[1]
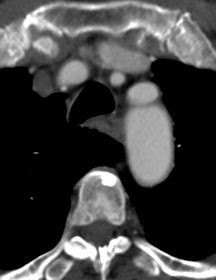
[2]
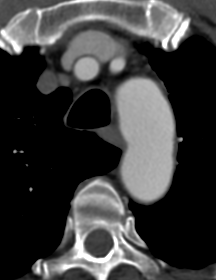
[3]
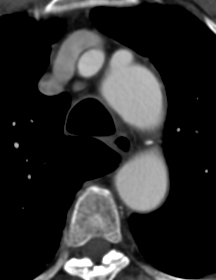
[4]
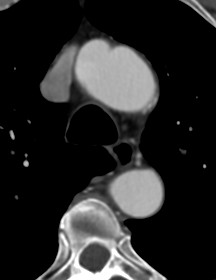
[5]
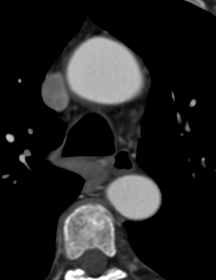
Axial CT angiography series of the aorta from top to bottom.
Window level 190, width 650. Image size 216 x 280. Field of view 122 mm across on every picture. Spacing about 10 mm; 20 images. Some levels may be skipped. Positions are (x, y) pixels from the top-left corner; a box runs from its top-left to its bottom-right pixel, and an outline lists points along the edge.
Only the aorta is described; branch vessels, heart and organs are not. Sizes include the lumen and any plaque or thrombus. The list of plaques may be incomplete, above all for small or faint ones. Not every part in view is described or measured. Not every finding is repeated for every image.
Image 1. Aortic arch outline (140, 104) (157, 107) (165, 115) (169, 125) (170, 160) (165, 172) (154, 182) (144, 182) (135, 173) (130, 162) (127, 143) (127, 117) (130, 111): single lumen, without aneurysm or stenosis, seen along its length, about 24 mm in width.
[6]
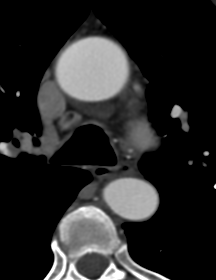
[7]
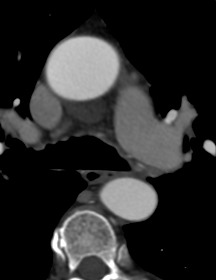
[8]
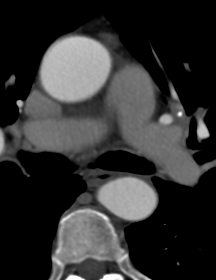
Image 8. Ascending aorta outline (67, 35) (83, 35) (97, 42) (106, 51) (109, 60) (108, 71) (102, 83) (91, 93) (75, 99) (61, 99) (54, 96) (45, 88) (41, 77) (47, 49) (53, 42): slightly wide (borderline), with no dissection or stenosis, diameter about 38 mm. Descending thoracic aorta outline (123, 178) (140, 180) (152, 190) (154, 205) (145, 216) (126, 219) (114, 213) (100, 200) (100, 191) (105, 185) (114, 182) (116, 179): single lumen, without aneurysm or stenosis, about 23 mm wide, cut at a slant.
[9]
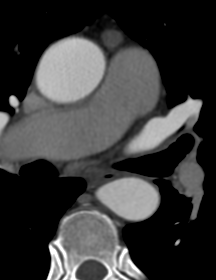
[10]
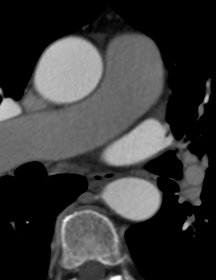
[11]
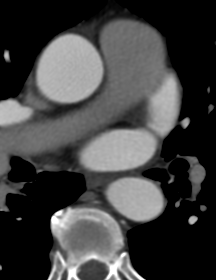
Image 9. Ascending aorta outline (67, 39) (82, 39) (93, 44) (101, 53) (103, 69) (99, 80) (86, 94) (75, 100) (62, 101) (52, 99) (40, 89) (38, 86) (38, 71) (46, 52) (54, 45): borderline calibre; not dissected or narrowed, about 36 mm across. Descending thoracic aorta outline (125, 178) (142, 180) (156, 191) (156, 205) (150, 214) (141, 219) (128, 219) (116, 213) (98, 196) (98, 192) (104, 186): not aneurysmal, dissected or narrowed, short axis about 23 mm (oblique cut).
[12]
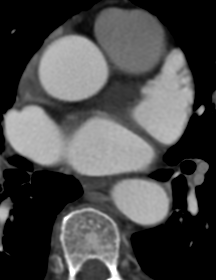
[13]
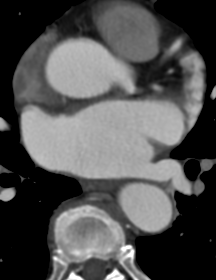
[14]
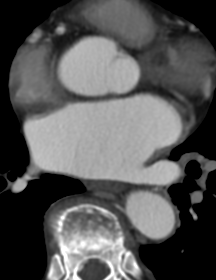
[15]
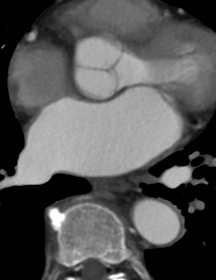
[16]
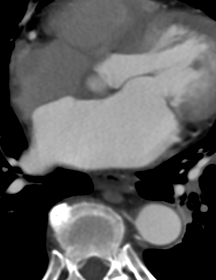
Image 12. Proximal ascending aorta outline (71, 37) (88, 40) (101, 54) (106, 68) (105, 79) (102, 83) (90, 94) (77, 99) (66, 99) (52, 94) (45, 88) (40, 77) (41, 59) (46, 51) (56, 41): borderline calibre; not dissected or narrowed, diameter about 36 mm. Descending thoracic aorta outline (124, 180) (143, 180) (158, 185) (168, 199) (165, 215) (158, 221) (151, 223) (141, 223) (131, 219) (116, 204) (114, 199) (115, 188): no aneurysm, dissection or stenosis, short axis about 24 mm (oblique cut).
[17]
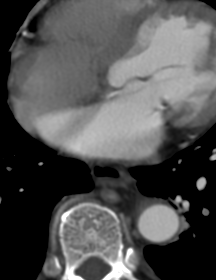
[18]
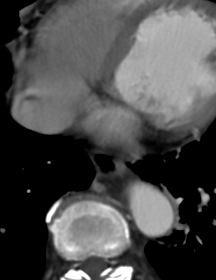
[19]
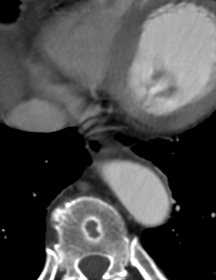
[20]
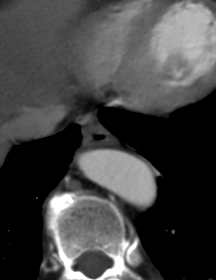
Image 17. Descending thoracic aorta outline (156, 205) (171, 209) (177, 217) (177, 228) (169, 237) (162, 240) (152, 240) (145, 237) (139, 227) (141, 215) (147, 209): single lumen, without aneurysm or stenosis, measuring 22 by 20 mm.
IMPRESSION
Borderline calibre of the ascending aorta, seen from images 5 to 12. No dissection or stenosis on these images.